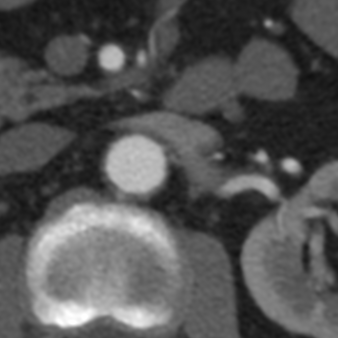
Axial CT angiogram image of the abdomen.
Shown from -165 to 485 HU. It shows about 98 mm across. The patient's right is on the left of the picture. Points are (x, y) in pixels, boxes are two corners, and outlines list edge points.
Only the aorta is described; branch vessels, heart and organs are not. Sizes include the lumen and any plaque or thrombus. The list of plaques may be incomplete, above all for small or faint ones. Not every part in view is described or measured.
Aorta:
Abdominal aorta (107, 136)-(166, 195): not aneurysmal, dissected or narrowed, diameter about 18 mm. Lumen: near 310 HU.
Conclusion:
No aneurysm, dissection or stenosis here.